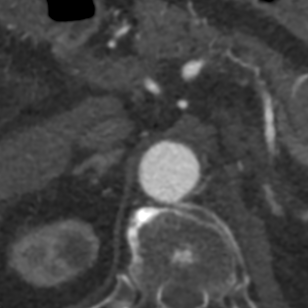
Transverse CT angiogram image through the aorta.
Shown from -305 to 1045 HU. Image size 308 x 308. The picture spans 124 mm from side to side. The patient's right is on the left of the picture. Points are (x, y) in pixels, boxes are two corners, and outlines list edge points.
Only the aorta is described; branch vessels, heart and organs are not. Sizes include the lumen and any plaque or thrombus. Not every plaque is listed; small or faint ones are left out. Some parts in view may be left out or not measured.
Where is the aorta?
Outline (160, 140) (187, 145) (198, 162) (195, 186) (178, 203) (159, 201) (139, 181) (137, 168) (142, 154).
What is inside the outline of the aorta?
Contrast-filled lumen: about 660 HU.
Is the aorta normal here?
Not aneurysmal, dissected or narrowed.
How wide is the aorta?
About 25 mm across.